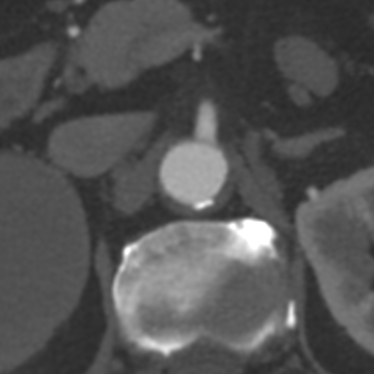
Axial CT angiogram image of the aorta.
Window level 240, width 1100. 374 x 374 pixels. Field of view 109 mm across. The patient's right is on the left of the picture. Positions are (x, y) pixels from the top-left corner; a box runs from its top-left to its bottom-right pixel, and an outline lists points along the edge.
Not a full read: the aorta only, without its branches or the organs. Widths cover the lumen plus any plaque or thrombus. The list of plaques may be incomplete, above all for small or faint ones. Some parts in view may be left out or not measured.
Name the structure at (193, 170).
Lumen of the aorta.
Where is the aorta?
(160, 139)-(228, 207).
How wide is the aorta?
About 20 mm across.
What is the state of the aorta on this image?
Not aneurysmal, dissected or narrowed.
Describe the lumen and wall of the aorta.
Lumen: near 410 HU. Calcified plaque: (201, 205), on the posterior side.